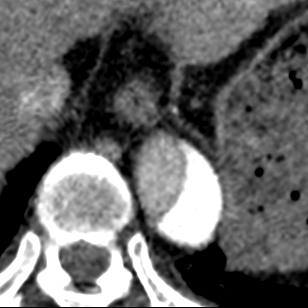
Transverse CT angiography image through the aorta.
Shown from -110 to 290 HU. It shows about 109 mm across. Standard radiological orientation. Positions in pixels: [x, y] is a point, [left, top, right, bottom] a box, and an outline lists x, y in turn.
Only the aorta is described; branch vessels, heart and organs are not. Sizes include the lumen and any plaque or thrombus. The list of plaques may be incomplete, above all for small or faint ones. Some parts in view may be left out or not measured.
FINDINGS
Aorta [137, 139, 222, 246]: dissection, with two lumens, short axis about 28 mm (oblique cut). True lumen: [154, 173], on the right anterior side, near 160 HU. False lumen: outline [180, 142, 197, 150, 209, 162, 218, 177, 222, 194, 220, 219, 211, 238, 199, 246, 179, 244, 156, 228, 156, 221, 177, 200, 181, 191, 185, 160, 183, 152, 178, 149], on the left posterior side, near 350 HU.
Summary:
Dissection of the aorta.